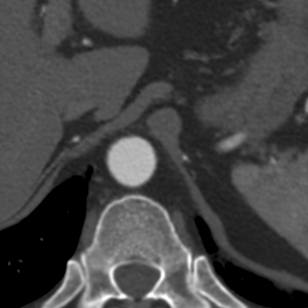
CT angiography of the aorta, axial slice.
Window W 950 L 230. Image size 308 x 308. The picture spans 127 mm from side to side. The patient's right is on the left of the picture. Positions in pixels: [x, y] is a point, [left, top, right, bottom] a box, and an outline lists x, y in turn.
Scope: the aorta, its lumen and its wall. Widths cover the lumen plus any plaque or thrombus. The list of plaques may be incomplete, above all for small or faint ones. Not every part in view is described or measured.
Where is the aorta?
[108, 138, 154, 184].
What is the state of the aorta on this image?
Single lumen, without aneurysm or stenosis.
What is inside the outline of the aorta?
Contrast-filled lumen: about 430 HU.
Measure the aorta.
Measuring 20 by 19 mm.